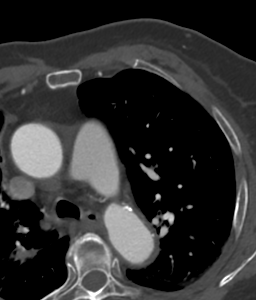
CT angiogram of the chest, axial slice.
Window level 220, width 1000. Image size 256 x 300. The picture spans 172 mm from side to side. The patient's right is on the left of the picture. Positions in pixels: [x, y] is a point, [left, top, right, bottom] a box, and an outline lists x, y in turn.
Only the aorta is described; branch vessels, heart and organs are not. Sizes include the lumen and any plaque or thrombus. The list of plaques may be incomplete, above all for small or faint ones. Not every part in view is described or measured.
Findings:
Ascending aorta [10, 123, 62, 178]: borderline in width, below aneurysm size; no dissection or stenosis, diameter about 37 mm. Lumen: near 460 HU.
Descending aorta [103, 201, 155, 264]: single lumen, without aneurysm or stenosis, about 28 mm wide, cut at a slant. Wall calcification: [129, 209], on the anterior side.
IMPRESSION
Borderline calibre of the ascending aorta. Atherosclerosis, with calcified plaque.